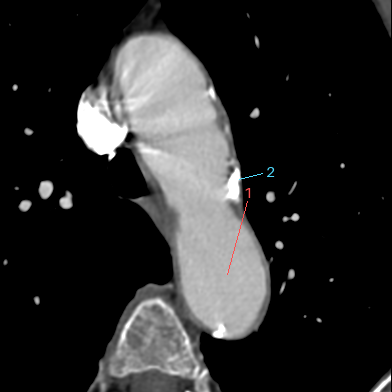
CT angiography of the upper chest, axial slice.
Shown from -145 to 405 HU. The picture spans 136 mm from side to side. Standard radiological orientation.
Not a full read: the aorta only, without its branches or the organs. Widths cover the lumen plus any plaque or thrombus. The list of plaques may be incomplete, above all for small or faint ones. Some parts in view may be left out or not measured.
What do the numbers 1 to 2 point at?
1. Contrast-filled lumen of the aortic arch.
2. Calcified plaque in the aortic arch.
No aneurysm, dissection or stenosis here. Atherosclerosis, with calcified plaque.